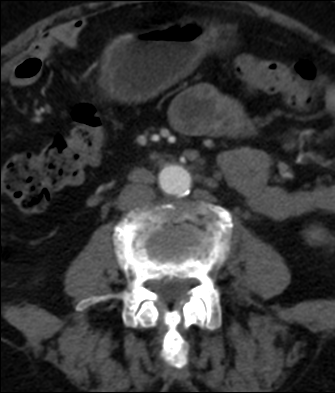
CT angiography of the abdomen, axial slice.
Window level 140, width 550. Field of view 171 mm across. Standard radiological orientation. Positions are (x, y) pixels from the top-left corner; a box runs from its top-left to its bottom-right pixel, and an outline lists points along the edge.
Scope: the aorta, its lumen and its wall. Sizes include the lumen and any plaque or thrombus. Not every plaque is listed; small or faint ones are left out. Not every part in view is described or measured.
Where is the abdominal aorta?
(157, 165)-(193, 198).
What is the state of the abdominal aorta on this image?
Not aneurysmal, dissected or narrowed.
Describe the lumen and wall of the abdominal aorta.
Patent lumen: near 250 HU. Wall calcification: (187, 192), along the left posterior wall.
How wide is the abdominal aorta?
19 x 17 mm.